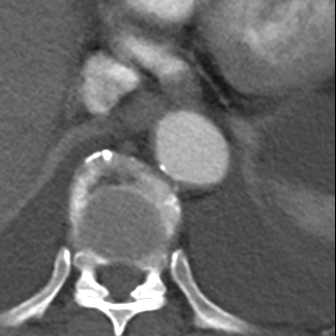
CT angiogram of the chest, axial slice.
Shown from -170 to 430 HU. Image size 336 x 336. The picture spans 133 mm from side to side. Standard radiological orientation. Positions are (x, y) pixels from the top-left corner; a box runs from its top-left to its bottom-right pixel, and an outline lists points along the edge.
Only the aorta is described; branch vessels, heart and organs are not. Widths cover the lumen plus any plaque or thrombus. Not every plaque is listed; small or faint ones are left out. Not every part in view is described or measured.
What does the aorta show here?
Descending thoracic aorta (154, 109)-(230, 188): mildly dilated, about 31 mm across. Calcified plaque: (162, 167), along the right posterior wall.